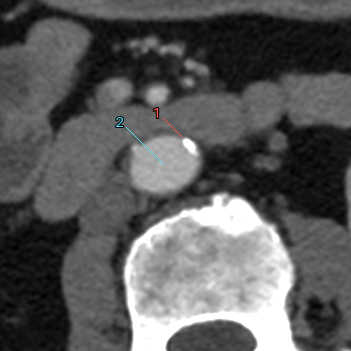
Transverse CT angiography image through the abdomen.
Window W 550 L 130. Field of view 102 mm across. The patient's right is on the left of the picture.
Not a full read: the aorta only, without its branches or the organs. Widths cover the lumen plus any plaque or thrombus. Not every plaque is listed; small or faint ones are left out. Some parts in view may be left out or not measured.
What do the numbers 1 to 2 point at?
1. Wall calcification in the abdominal aorta.
2. Lumen of the abdominal aorta.
No aneurysm, dissection or stenosis here. Atherosclerosis, with calcified plaque.